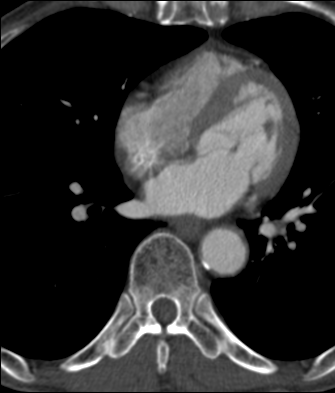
Transverse CT angiogram image through the chest.
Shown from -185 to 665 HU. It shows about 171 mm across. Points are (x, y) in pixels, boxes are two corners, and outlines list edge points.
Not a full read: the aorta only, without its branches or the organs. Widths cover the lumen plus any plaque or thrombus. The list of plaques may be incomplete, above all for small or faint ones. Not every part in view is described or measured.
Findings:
Descending thoracic aorta (200, 225)-(248, 273): single lumen, without aneurysm or stenosis, diameter about 25 mm. Lumen: outline (215, 229) (227, 229) (235, 233) (244, 246) (244, 260) (231, 273) (220, 273) (202, 260) (203, 241), near 340 HU. Non-calcified plaque or thrombus: outline (227, 225) (236, 228) (243, 234) (247, 240) (247, 247) (242, 244) (240, 237) (235, 232) (226, 228), along the left anterior wall, near 100 HU. Wall calcification: (206, 265), on the right posterior side.
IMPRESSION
No aneurysm, dissection or stenosis here. Atherosclerosis, with calcified and non-calcified wall material.